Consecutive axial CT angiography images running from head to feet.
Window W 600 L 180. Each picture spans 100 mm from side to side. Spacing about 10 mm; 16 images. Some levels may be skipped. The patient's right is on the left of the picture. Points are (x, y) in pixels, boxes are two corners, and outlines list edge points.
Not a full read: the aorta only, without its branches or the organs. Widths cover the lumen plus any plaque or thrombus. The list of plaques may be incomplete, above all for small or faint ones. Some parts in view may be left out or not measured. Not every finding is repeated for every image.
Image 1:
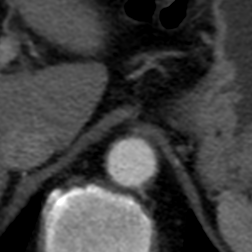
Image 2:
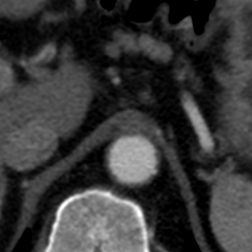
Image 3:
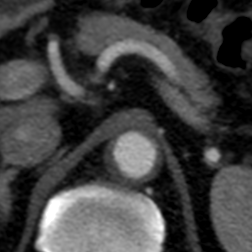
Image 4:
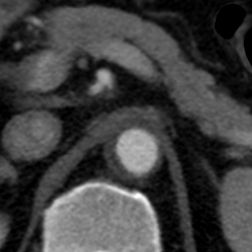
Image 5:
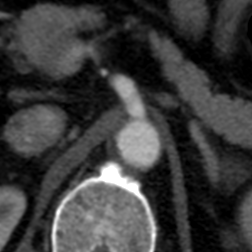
Image 4. Aorta (105, 129)-(161, 181): no aneurysm, dissection or stenosis, diameter about 22 mm. Contrast-filled lumen: (137, 150). Non-calcified plaque or thrombus: (113, 161), on the right posterior side.
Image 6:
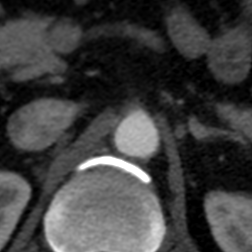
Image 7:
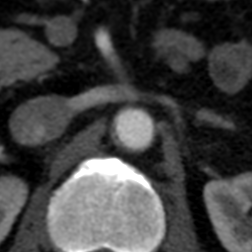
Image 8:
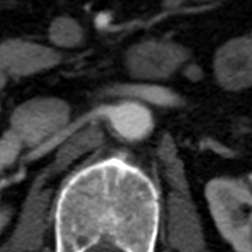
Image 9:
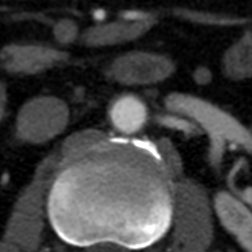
Image 9. Abdominal aorta (107, 91)-(148, 132): single lumen, without aneurysm or stenosis, about 17 mm across. Contrast-filled lumen: (128, 114). Non-calcified plaque or thrombus: (116, 98), on the anterior side.
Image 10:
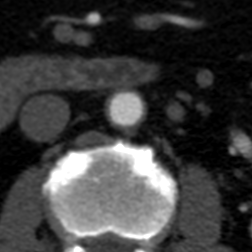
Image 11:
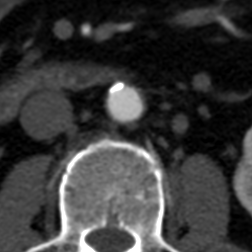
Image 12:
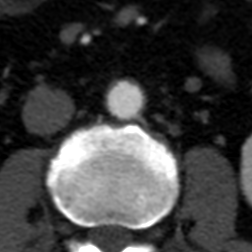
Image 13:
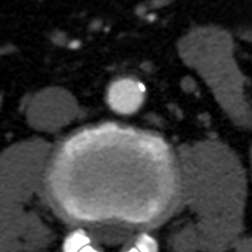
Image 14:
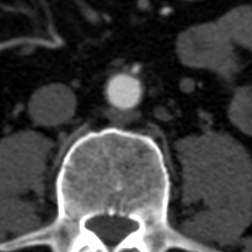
Image 11. Abdominal aorta (105, 82)-(146, 123): no aneurysm, dissection or stenosis, 17 x 16 mm. Contrast-filled lumen: (125, 105). Calcified plaque: (119, 86), along the right anterior wall.
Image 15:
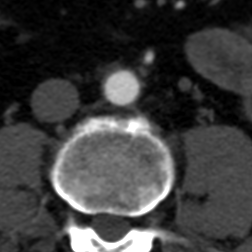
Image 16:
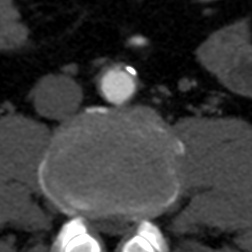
Image 15. Abdominal aorta (100, 64)-(141, 105): single lumen, without aneurysm or stenosis, about 17 mm across. Contrast-filled lumen: (121, 88). Non-calcified plaque or thrombus: (111, 69), on the anterior side.
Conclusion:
No aneurysm, dissection or stenosis on these images. Atherosclerosis, with calcified plaque and non-calcified plaque or thrombus.